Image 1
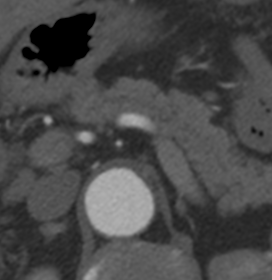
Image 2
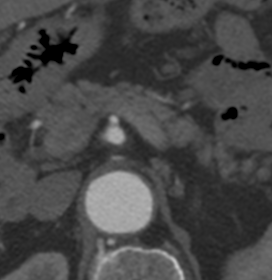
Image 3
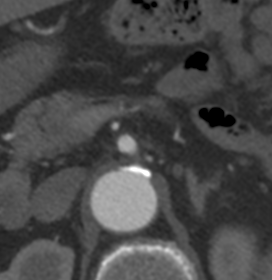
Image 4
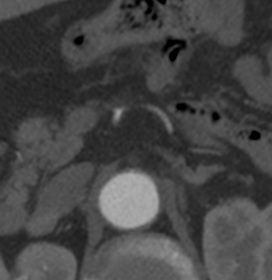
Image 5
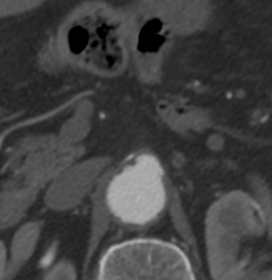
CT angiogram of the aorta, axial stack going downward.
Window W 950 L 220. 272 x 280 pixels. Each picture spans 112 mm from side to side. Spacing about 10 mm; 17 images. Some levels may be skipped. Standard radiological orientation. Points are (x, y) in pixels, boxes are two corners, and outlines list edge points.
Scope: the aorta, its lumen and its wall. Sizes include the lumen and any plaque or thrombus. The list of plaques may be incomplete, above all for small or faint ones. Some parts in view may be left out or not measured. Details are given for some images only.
Image 3. Aorta (91, 165)-(158, 232): single lumen, without aneurysm or stenosis, diameter about 28 mm. Calcified plaque: (146, 173), along the left anterior wall.
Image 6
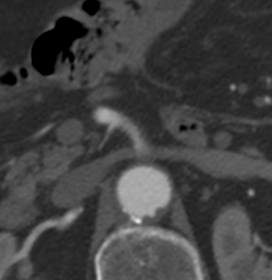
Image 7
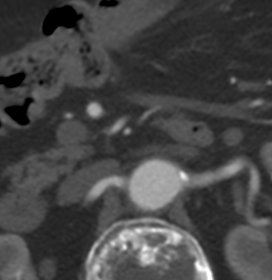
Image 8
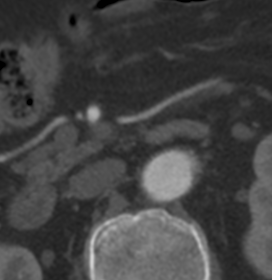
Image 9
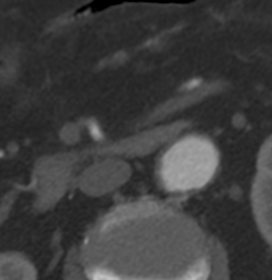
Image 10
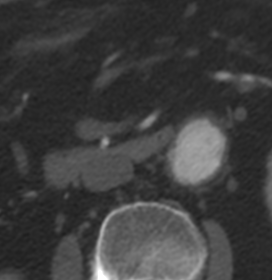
Image 9. Abdominal aorta (154, 133)-(218, 193): single lumen, without aneurysm or stenosis, short axis about 25 mm (oblique cut). Lumen: (190, 163). Non-calcified plaque or thrombus: (157, 165), on the right side.
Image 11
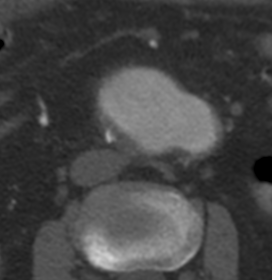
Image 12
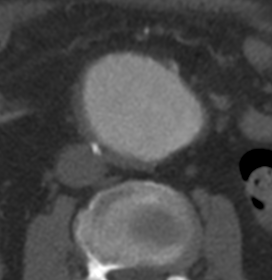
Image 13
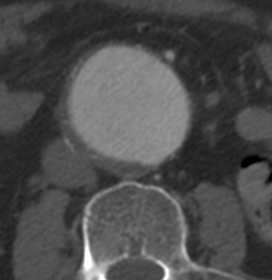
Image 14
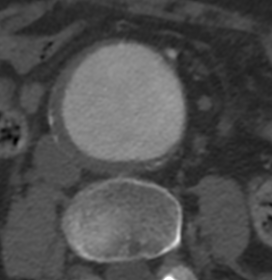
Image 13. Abdominal aorta (60, 43)-(190, 172): aneurysm, about 54 mm across. Non-calcified plaque or thrombus: (79, 64), on the right anterior side; (99, 159), on the right posterior side.
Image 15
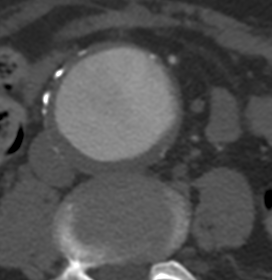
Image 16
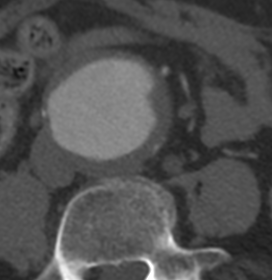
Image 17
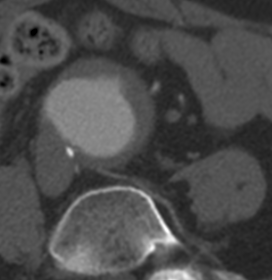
Image 15. Abdominal aorta (42, 43)-(180, 171): aneurysmal, measuring 58 by 53 mm. Lumen: (114, 104). Non-calcified plaque or thrombus: (68, 151), on the right posterior side; (72, 61), on the right anterior side. Calcified plaque: (45, 99), along the right wall; (58, 73), on the right anterior side.
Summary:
Aneurysm of the abdominal aorta, seen from images 11 to 17, widest on image 14 (short axis about 55 mm). Mild dilatation of the aorta, seen from images 1 to 5. Calcified plaque and non-calcified plaque or thrombus.